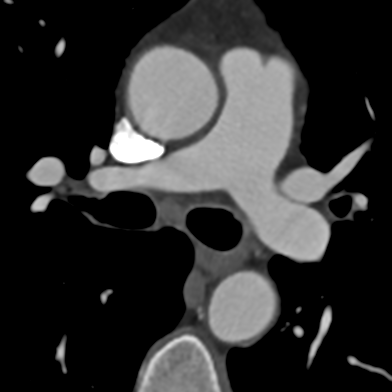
Transverse CT angiography image through the chest.
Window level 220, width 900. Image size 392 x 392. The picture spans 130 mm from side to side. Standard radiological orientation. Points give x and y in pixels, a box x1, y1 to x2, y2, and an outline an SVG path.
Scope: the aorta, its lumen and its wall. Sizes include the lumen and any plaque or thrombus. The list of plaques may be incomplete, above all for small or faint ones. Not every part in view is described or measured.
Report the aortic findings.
Ascending aorta: outline M162 46L180 48L198 58L211 73L217 89V104L209 120L181 138H158L148 134L135 122L129 107V81L135 65L146 52Z
- finding: single lumen, without aneurysm or stenosis
- size: about 30 mm across
- lumen: near 350 HU
Descending aorta: outline M234 273H255L263 277L274 294V312L268 324L253 337L223 341L210 328L208 310L216 287Z
- finding: no aneurysm, dissection or stenosis
- size: 25 x 21 mm
- lumen: about 340 HU